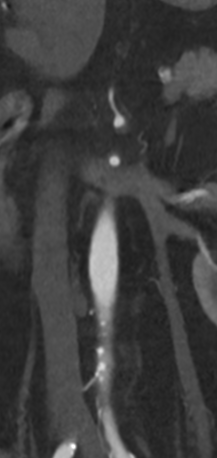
CT angiogram of the abdomen, coronal view.
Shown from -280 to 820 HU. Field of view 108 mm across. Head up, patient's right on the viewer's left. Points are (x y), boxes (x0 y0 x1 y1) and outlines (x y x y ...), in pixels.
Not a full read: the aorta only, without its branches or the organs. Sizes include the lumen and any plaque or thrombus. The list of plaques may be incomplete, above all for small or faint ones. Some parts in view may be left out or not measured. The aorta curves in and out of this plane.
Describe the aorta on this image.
[{"segment": "abdominal aorta", "location": "outline (105 209 111 210 116 233 116 283 114 298 109 307 109 318 106 321 107 328 99 328 98 315 100 312 89 276 89 255 95 227 100 214)", "finding": "no aneurysm, dissection or stenosis", "size": "up to about 14 mm wide on this picture"}]